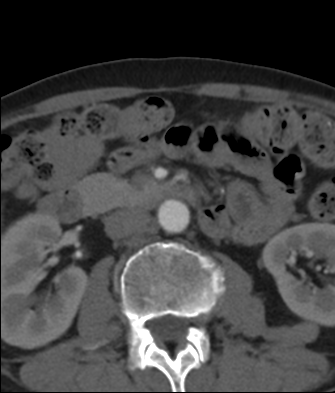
Transverse CT angiogram image through the abdomen.
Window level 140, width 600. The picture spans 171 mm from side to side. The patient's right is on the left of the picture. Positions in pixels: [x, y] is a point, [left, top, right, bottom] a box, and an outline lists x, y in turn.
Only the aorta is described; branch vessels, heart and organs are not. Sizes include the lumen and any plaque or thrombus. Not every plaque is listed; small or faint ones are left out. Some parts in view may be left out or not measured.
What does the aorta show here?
Abdominal aorta [157, 203, 186, 232]: not aneurysmal, dissected or narrowed, 16 x 15 mm. Lumen: about 230 HU.